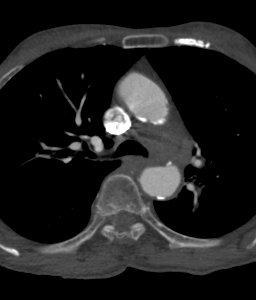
CT angiography of the chest, axial slice.
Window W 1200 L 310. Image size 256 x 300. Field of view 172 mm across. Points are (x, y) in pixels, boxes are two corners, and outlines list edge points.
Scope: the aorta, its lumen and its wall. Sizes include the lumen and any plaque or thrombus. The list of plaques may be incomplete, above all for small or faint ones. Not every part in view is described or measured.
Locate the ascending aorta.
Outline (130, 74) (139, 74) (147, 78) (163, 93) (166, 99) (167, 112) (165, 116) (156, 123) (149, 123) (145, 117) (137, 116) (128, 107) (121, 95) (120, 85).
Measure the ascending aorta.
Short axis about 24 mm (oblique cut).
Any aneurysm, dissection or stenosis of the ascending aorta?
Single lumen, without aneurysm or stenosis.
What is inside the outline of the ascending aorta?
Patent lumen: outline (130, 74) (139, 74) (147, 78) (163, 93) (162, 97) (158, 100) (159, 104) (157, 105) (160, 108) (155, 110) (157, 113) (153, 116) (144, 117) (143, 111) (139, 111) (135, 114) (132, 111) (135, 107) (129, 103) (127, 104) (121, 95) (120, 85), about 480 HU.
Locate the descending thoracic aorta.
Outline (165, 163) (170, 163) (177, 169) (179, 182) (170, 195) (165, 199) (158, 199) (143, 189) (140, 178) (147, 168) (161, 167).
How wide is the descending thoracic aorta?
Measuring 27 by 23 mm.
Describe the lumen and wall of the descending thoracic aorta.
Patent lumen: about 470 HU. Calcified plaque: (159, 197), along the posterior wall.
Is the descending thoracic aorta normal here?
No aneurysm, dissection or stenosis.